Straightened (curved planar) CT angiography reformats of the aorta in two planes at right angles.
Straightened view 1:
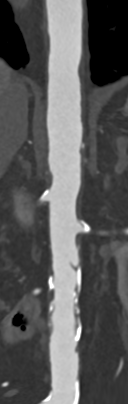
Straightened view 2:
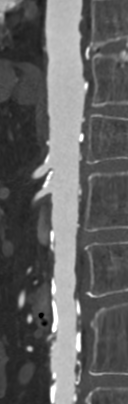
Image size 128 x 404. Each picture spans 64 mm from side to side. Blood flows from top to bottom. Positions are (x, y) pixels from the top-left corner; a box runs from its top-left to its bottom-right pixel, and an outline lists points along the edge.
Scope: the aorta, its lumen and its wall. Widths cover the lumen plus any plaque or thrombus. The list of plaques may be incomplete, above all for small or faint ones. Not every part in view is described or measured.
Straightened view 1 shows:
Aorta from the descending thoracic part to the abdominal part (40, 0)-(88, 403): not aneurysmal, dissected or narrowed, greatest width here about 18 mm. Non-calcified wall material: (49, 177). Calcified plaque: (46, 192); (47, 399); (51, 285); (75, 403); (77, 337); (86, 227).
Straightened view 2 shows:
Aorta from the descending thoracic part to the abdominal part (40, 0)-(87, 403): no aneurysm, dissection or stenosis, up to about 20 mm wide on this picture. Calcified plaque: (52, 394); (55, 316); (78, 346).
Impression:
No aneurysm, dissection or stenosis here. Atherosclerosis, with calcified and non-calcified wall material.